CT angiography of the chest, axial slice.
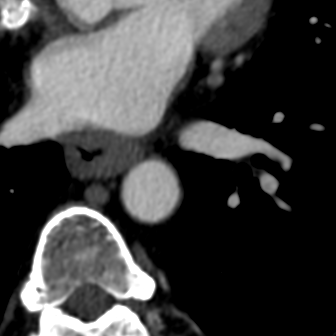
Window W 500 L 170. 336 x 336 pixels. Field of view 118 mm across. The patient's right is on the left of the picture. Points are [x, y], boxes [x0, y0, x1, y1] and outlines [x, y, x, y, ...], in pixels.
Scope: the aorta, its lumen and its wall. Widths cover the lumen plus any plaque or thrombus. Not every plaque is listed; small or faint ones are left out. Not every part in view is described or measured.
Aorta:
Descending thoracic aorta outline [145, 161, 164, 163, 178, 186, 174, 206, 157, 221, 139, 219, 124, 202, 124, 180, 133, 167]: single lumen, without aneurysm or stenosis, diameter about 20 mm.
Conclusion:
No aneurysm, dissection or stenosis here.